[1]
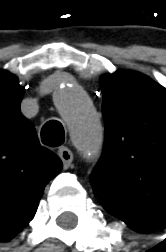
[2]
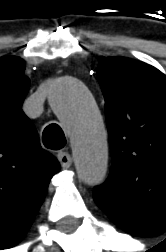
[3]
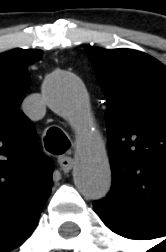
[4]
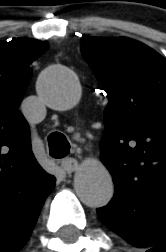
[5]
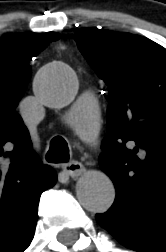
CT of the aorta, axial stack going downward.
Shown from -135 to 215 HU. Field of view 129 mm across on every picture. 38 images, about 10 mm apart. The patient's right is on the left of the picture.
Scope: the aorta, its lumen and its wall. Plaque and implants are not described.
Images 1-5 pass through the ascending aorta, aortic arch and descending aorta.
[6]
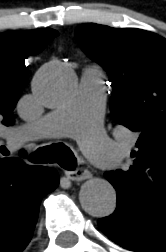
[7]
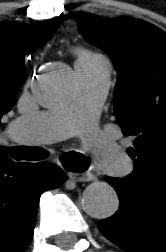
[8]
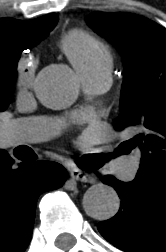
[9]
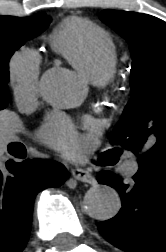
Images 6-9 pass through the ascending aorta and descending aorta.
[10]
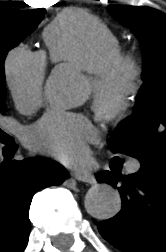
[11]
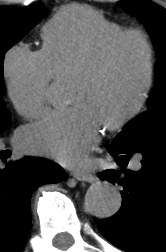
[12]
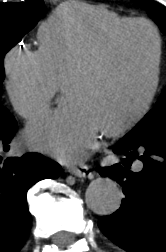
Images 10-12 pass through the proximal ascending aorta and descending aorta.
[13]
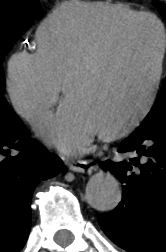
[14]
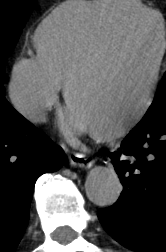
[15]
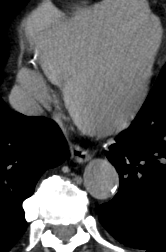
Images 13 to 15: descending aorta.
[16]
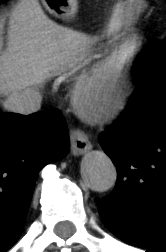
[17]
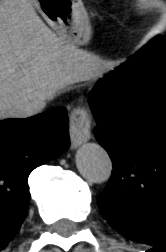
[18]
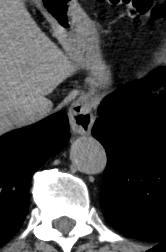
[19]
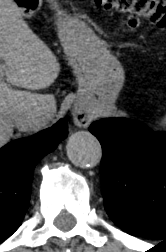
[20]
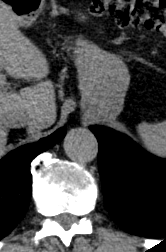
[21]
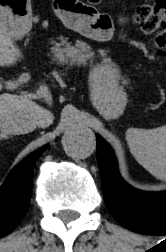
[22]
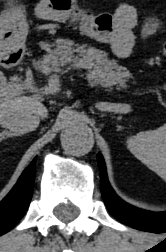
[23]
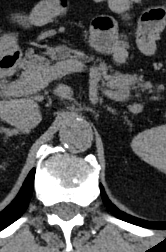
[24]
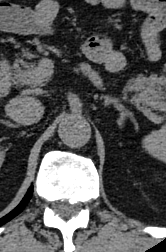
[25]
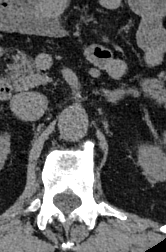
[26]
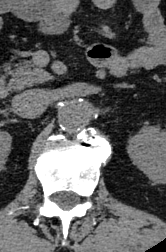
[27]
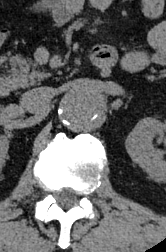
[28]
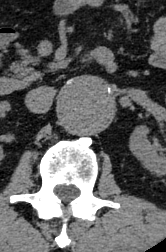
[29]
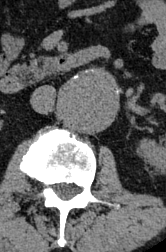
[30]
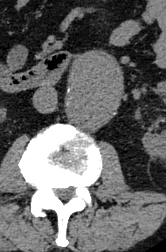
Images 27-30 pass through the abdominal aorta.
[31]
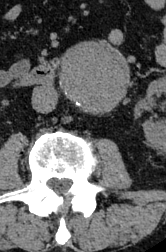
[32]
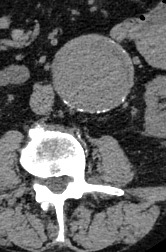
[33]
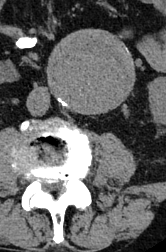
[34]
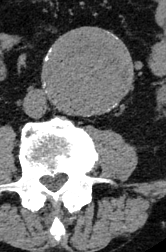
Images 31 to 34: abdominal aorta.
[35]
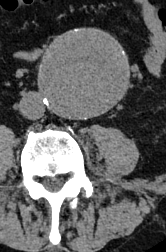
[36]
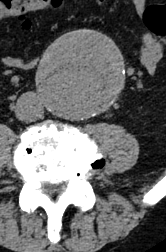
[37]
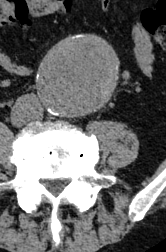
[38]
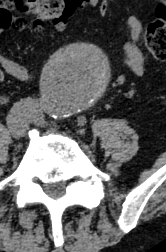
Images 35-38 pass through the abdominal aorta and aortic bifurcation.
This is an unenhanced scan. Attenuation in the aorta is near 40 HU.